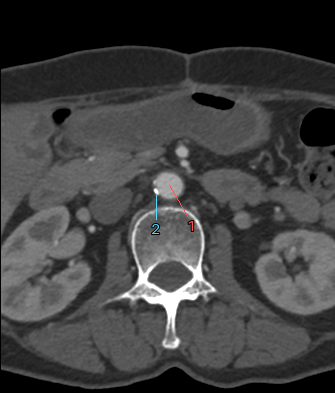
CT angiography of the abdomen, axial slice.
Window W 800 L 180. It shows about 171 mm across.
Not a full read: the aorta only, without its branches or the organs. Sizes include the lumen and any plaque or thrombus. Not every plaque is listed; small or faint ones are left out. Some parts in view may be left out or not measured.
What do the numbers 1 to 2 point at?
1. Contrast-filled lumen of the abdominal aorta.
2. Wall calcification in the abdominal aorta.
No aneurysm, dissection or stenosis here. Atherosclerosis, with aortic wall calcification.